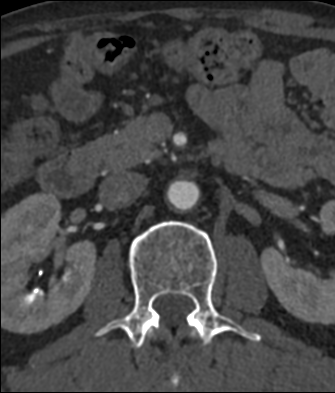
Axial CT angiography image of the abdomen.
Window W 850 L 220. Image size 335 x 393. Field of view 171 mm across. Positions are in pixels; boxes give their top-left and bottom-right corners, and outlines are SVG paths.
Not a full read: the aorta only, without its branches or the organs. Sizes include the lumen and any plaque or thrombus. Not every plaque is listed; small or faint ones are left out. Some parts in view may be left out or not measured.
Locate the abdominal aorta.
x1=165 y1=178 x2=198 y2=210.
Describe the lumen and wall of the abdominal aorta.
Patent lumen: about 330 HU.
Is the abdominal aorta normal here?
Single lumen, without aneurysm or stenosis.
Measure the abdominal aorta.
About 17 mm across.